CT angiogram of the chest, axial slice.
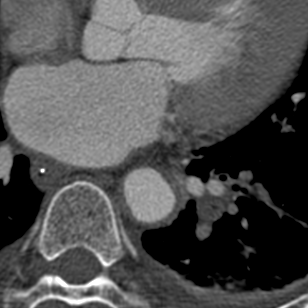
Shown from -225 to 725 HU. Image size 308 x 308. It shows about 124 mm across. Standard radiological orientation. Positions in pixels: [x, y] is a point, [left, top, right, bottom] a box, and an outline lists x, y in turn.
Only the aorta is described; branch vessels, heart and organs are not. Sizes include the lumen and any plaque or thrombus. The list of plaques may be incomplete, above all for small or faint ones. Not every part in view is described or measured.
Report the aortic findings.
Descending aorta: outline [136, 169, 153, 169, 168, 184, 173, 194, 172, 209, 159, 220, 138, 220, 124, 208, 121, 201, 124, 181]
- finding: no aneurysm, dissection or stenosis
- size: about 21 mm across